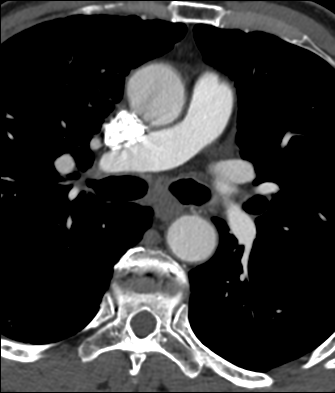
Axial CT angiography image of the chest.
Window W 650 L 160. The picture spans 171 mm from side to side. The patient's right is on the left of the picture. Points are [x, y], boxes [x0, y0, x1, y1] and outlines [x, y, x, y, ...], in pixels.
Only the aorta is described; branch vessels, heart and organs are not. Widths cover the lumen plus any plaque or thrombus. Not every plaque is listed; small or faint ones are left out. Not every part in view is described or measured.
Findings:
Ascending aorta outline [155, 63, 168, 64, 180, 76, 184, 84, 185, 101, 180, 114, 168, 125, 144, 127, 130, 113, 127, 83, 138, 69]: single lumen, without aneurysm or stenosis, diameter about 32 mm.
Descending thoracic aorta outline [181, 216, 199, 216, 213, 227, 215, 245, 211, 253, 203, 260, 181, 260, 169, 248, 166, 241, 168, 229, 173, 221]: not aneurysmal, dissected or narrowed, about 25 mm across. Contrast-filled lumen: about 290 HU.
Conclusion:
No aneurysm, dissection or stenosis here.